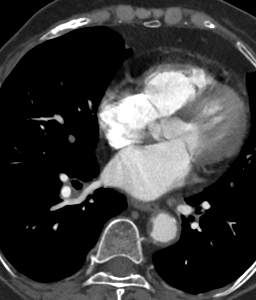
Transverse CT angiography image through the chest.
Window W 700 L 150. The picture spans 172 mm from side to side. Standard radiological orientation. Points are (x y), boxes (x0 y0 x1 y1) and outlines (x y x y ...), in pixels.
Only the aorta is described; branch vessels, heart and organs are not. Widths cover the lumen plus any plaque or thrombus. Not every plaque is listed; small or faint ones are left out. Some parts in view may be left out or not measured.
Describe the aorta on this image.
Descending aorta: (147 212 179 244)
- finding: no aneurysm, dissection or stenosis
- size: diameter about 22 mm
- lumen: (163 229), near 330 HU
- non-calcified plaque or thrombus: (149 228), on the right side